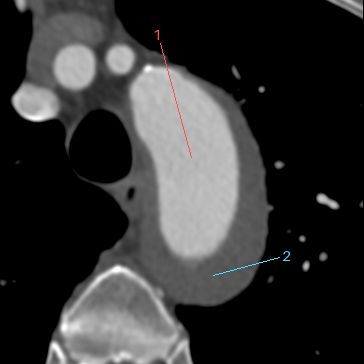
Axial CT angiogram image of the upper chest.
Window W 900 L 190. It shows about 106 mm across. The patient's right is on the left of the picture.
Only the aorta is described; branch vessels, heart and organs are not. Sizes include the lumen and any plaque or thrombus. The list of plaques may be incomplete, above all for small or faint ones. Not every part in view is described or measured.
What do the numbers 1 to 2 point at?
1. Patent lumen of the aortic arch.
2. Non-calcified wall material in the aortic arch.
Mild dilatation of the aortic arch. Non-calcified plaque or thrombus.